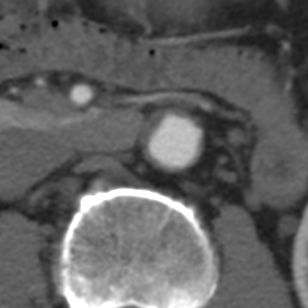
Transverse CT angiogram image through the abdomen.
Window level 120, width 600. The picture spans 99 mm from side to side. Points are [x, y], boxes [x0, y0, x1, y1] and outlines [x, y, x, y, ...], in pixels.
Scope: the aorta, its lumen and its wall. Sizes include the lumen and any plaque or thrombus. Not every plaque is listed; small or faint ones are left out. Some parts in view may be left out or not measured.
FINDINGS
Abdominal aorta [145, 111, 205, 170]: single lumen, without aneurysm or stenosis, about 20 mm across. Patent lumen: outline [167, 115, 188, 119, 198, 129, 196, 151, 183, 166, 162, 164, 149, 151, 151, 136]. Non-calcified plaque or thrombus: [154, 126], on the right anterior side.
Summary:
No aneurysm, dissection or stenosis here. Atherosclerosis, with non-calcified plaque or thrombus.